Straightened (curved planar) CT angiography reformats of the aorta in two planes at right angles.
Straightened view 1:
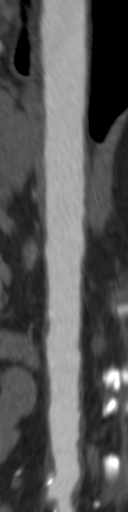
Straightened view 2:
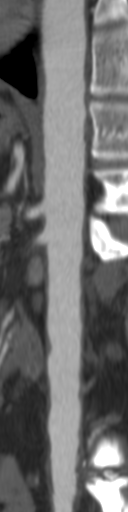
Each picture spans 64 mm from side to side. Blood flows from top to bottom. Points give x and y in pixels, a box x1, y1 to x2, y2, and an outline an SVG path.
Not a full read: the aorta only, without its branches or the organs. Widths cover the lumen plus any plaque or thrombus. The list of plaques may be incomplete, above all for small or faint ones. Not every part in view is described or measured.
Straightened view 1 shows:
Aorta from the descending thoracic part to the abdominal part outline M45 0L83 2V213L75 343L79 357L75 451L82 457L84 470L76 498L78 511H50L42 504L43 462L47 449L53 448Z: not aneurysmal, dissected or narrowed, greatest width here about 20 mm. Non-calcified wall material: (x=46, y=501); (x=50, y=465); (x=73, y=499). Wall calcification: (x=50, y=481).
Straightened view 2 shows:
Aorta from the descending thoracic part to the abdominal part outline M47 0H83L76 453L83 454L85 467L79 487L83 496L74 506L76 511H50L46 488L45 467L52 451L50 268L44 241L47 217L41 211L47 167Z: single lumen, without aneurysm or stenosis, up to about 20 mm wide on this picture. Non-calcified wall material: (x=50, y=484); (x=79, y=495).
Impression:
No aneurysm, dissection or stenosis here. Atherosclerosis, with calcified plaque and non-calcified plaque or thrombus.